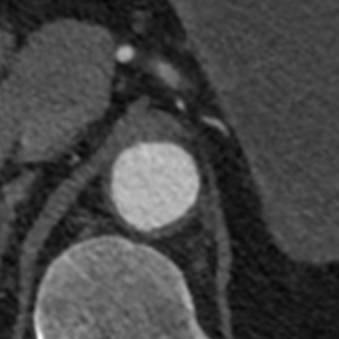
Transverse CT angiogram image through the aorta.
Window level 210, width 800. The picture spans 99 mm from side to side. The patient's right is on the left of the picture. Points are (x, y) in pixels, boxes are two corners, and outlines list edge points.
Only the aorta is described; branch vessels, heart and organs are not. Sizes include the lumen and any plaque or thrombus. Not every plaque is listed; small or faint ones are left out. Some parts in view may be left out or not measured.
Aorta:
Aorta (105, 143)-(199, 234): single lumen, without aneurysm or stenosis, 28 x 27 mm. Patent lumen: near 360 HU. Non-calcified wall material: (174, 226), on the left posterior side, about 40 HU.
Impression:
No aneurysm, dissection or stenosis here. Atherosclerosis, with non-calcified plaque or thrombus.